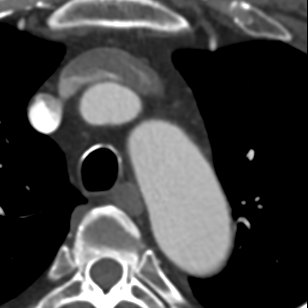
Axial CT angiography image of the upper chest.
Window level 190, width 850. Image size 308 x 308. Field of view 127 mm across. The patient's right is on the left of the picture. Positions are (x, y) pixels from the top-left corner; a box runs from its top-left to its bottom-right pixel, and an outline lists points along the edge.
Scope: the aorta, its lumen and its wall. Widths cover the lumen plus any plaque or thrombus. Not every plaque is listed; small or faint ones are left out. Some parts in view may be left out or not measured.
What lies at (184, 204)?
Contrast-filled lumen of the aortic arch.
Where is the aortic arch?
Outline (147, 121) (163, 121) (175, 125) (197, 147) (218, 184) (229, 218) (229, 244) (224, 258) (211, 271) (190, 272) (183, 269) (165, 254) (155, 239) (149, 210) (129, 155) (131, 132).
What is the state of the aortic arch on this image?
Normal.
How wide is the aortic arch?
Seen along its length, about 32 mm in width.
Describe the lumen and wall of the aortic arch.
Contrast-filled lumen: about 360 HU.